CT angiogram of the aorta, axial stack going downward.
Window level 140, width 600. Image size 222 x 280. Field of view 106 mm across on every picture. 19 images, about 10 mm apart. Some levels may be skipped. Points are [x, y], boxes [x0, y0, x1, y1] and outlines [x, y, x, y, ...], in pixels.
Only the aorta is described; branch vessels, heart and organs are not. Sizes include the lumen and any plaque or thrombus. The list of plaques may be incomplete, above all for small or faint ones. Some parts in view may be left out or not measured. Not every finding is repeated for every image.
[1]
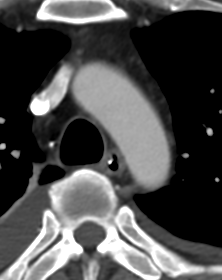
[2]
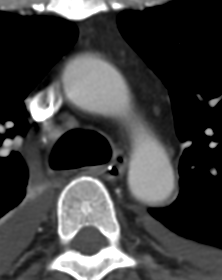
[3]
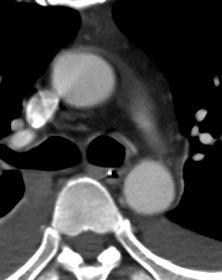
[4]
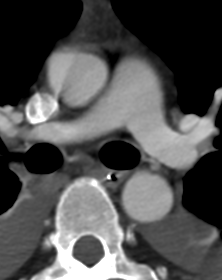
Image 2. Ascending aorta outline [86, 55, 106, 62, 122, 78, 128, 94, 128, 110, 124, 114, 90, 111, 67, 97, 64, 71, 71, 61]: unremarkable, about 24 mm wide, cut at a slant. Aortic arch outline [137, 130, 143, 130, 163, 149, 173, 173, 173, 188, 170, 194, 157, 202, 137, 198, 130, 188, 130, 159, 134, 148, 134, 133]: normal, short axis about 21 mm (oblique cut).
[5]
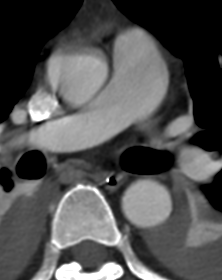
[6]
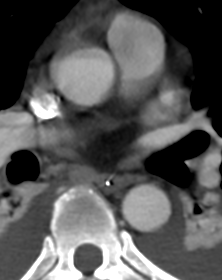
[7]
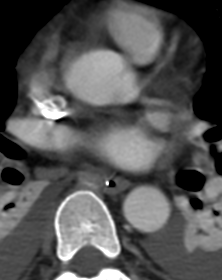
Image 6. Ascending aorta outline [86, 50, 103, 51, 112, 62, 114, 75, 109, 87, 95, 101, 91, 104, 80, 104, 68, 98, 58, 87, 55, 81, 55, 66, 72, 53]: normal, diameter about 27 mm. Descending aorta outline [142, 185, 156, 188, 166, 197, 169, 204, 167, 218, 148, 231, 142, 231, 133, 226, 123, 213, 123, 202, 126, 196, 134, 188]: unremarkable, diameter about 22 mm.
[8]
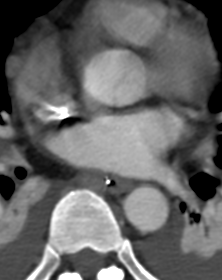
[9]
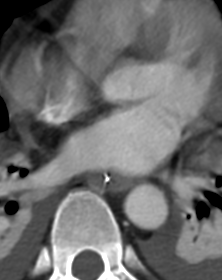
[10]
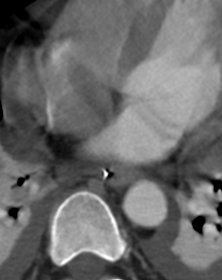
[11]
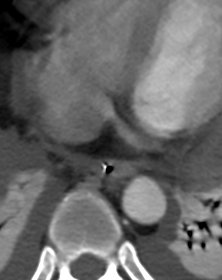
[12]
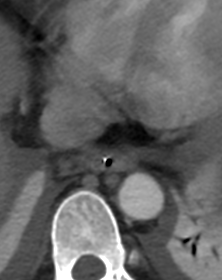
Image 10. Descending aorta outline [140, 181, 151, 182, 163, 194, 166, 213, 157, 225, 143, 225, 136, 222, 124, 210, 127, 194]: normal, 22 x 20 mm.
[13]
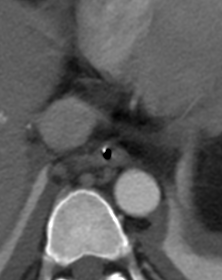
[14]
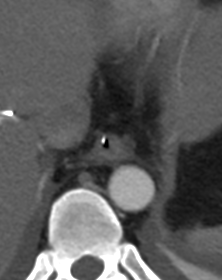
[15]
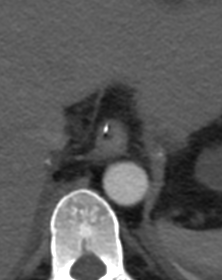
Image 13. Descending aorta outline [128, 172, 143, 172, 155, 183, 159, 191, 157, 204, 144, 214, 127, 212, 117, 202, 116, 185]: unremarkable, measuring 22 by 20 mm.
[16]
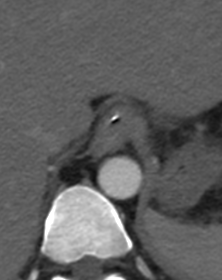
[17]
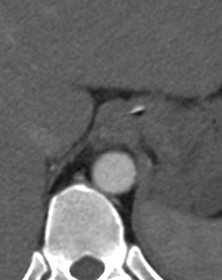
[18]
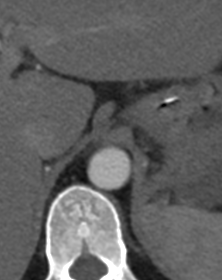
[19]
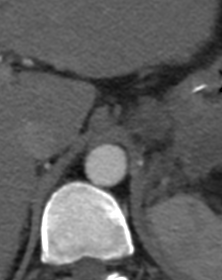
Image 16. Descending aorta outline [114, 158, 132, 161, 140, 172, 136, 190, 126, 197, 109, 195, 99, 181, 102, 167]: unremarkable, 20 x 19 mm.
IMPRESSION
No aneurysm, dissection or stenosis on these images.